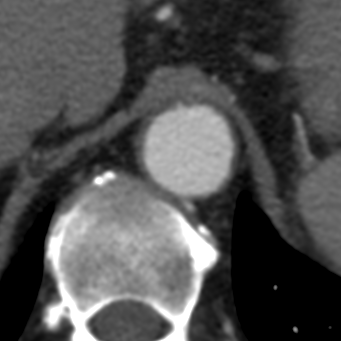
CT angiography of the aorta, axial slice.
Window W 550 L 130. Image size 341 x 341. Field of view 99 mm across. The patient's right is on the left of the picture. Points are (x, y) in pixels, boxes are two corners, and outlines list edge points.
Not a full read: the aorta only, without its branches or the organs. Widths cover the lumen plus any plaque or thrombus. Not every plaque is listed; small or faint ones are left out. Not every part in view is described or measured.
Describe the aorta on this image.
Aorta: (143, 106)-(232, 195)
- finding: no aneurysm, dissection or stenosis
- size: measuring 27 by 26 mm
- contrast-filled lumen: near 240 HU